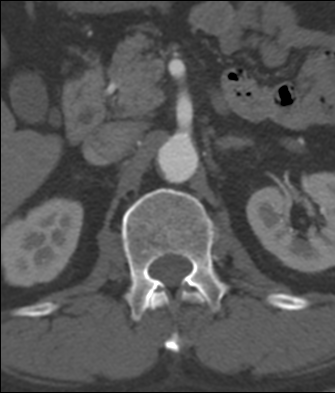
CT angiography of the abdomen, axial slice.
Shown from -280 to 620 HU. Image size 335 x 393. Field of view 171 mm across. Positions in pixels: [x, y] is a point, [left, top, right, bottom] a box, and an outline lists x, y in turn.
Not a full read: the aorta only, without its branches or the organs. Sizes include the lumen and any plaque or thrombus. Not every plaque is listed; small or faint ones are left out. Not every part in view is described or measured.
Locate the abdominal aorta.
[157, 135, 195, 180].
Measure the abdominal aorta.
Measuring 24 by 20 mm.
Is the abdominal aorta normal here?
No aneurysm, dissection or stenosis.
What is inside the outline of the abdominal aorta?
Contrast-filled lumen: about 330 HU.